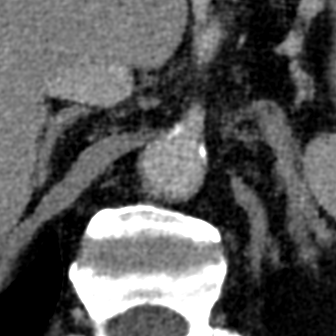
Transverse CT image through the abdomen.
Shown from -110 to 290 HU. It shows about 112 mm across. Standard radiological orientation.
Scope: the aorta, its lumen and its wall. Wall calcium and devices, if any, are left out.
Aortic parts shown: abdominal aorta.
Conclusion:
Venous phase. The aortic blood measures about 130 HU. No aneurysm or dissection.